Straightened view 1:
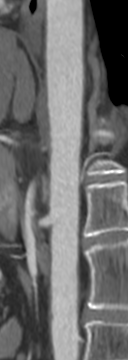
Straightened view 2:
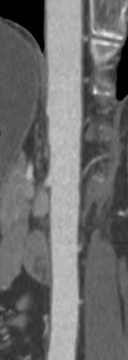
Straightened (curved planar) CT angiography reformats of the aorta in two planes at right angles.
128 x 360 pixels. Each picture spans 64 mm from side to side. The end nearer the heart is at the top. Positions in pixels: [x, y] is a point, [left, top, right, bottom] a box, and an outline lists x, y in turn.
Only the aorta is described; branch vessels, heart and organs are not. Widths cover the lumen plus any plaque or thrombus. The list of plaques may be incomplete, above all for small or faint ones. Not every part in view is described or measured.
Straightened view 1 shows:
Aorta from the descending thoracic part to the abdominal part [46, 0, 83, 359]: no aneurysm, dissection or stenosis, up to about 18 mm wide on this picture.
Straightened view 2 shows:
Aorta from the descending thoracic part to the abdominal part [45, 0, 84, 359]: no aneurysm, dissection or stenosis, up to about 18 mm wide on this picture.
Impression:
No aneurysm, dissection or stenosis here.